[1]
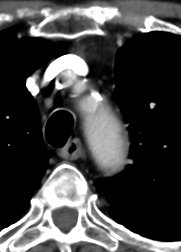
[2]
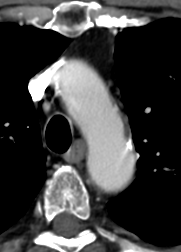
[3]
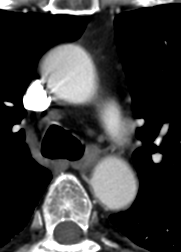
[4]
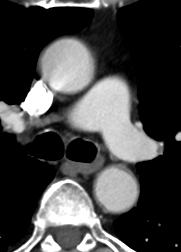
Consecutive axial CT angiogram images running from head to feet.
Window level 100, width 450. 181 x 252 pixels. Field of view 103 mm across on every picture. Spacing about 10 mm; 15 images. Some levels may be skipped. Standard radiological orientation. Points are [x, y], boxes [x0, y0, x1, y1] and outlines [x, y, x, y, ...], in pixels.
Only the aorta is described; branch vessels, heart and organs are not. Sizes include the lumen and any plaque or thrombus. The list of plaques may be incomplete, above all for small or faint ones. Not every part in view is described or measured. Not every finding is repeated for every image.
Image 3. Ascending aorta [40, 46, 98, 101]: not aneurysmal, dissected or narrowed, about 32 mm across. Non-calcified wall material: [43, 65], on the right anterior side; [96, 78], on the left side. Descending thoracic aorta [89, 154, 139, 210]: not aneurysmal, dissected or narrowed, about 30 mm across. Patent lumen: [113, 183]. Non-calcified wall material: [103, 205], on the right posterior side; [135, 178], along the left anterior wall.
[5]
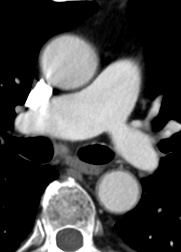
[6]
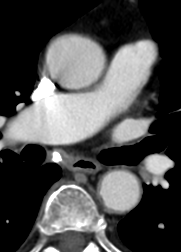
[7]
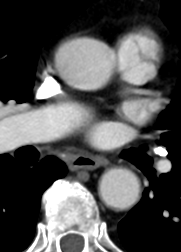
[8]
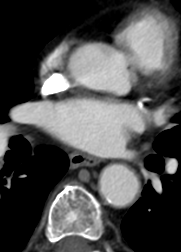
Image 7. Ascending aorta [56, 40, 114, 88]: single lumen, without aneurysm or stenosis, measuring 33 by 28 mm. Descending thoracic aorta [98, 165, 142, 210]: no aneurysm, dissection or stenosis, 27 x 25 mm. Patent lumen: [119, 188]. Non-calcified wall material: [108, 168], along the right anterior wall; [140, 188], on the left side.
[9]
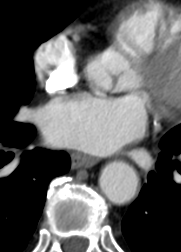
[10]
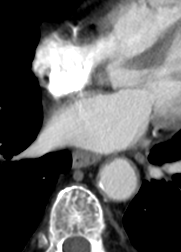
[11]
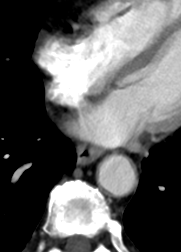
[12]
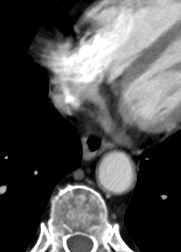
Image 11. Descending thoracic aorta [95, 154, 139, 197]: not aneurysmal, dissected or narrowed, measuring 26 by 24 mm. Patent lumen: [120, 180]. Non-calcified wall material: [97, 169], along the right wall; [136, 181], on the left side.
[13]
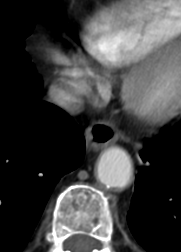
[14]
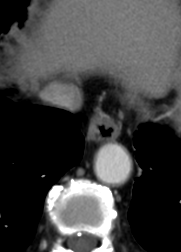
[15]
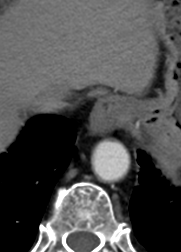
Image 13. Descending thoracic aorta [93, 147, 133, 190]: no aneurysm, dissection or stenosis, 25 x 23 mm. Patent lumen: [114, 168]. Non-calcified wall material: [96, 164], along the right wall; [116, 188], on the posterior side.
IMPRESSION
No aneurysm, dissection or stenosis on these images. Atherosclerosis, with calcified plaque and non-calcified plaque or thrombus.